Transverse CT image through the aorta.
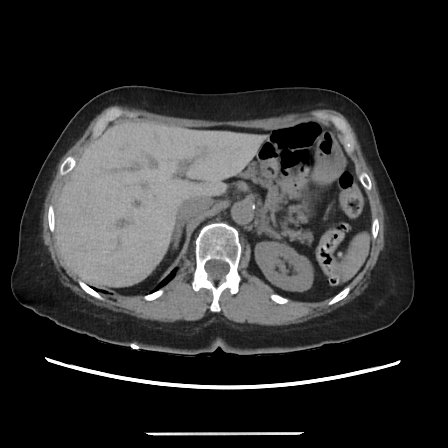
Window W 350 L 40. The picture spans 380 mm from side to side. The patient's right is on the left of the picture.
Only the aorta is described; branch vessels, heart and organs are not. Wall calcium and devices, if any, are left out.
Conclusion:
Non-contrast CT. The aortic blood measures about 50 HU. No aortic aneurysm.